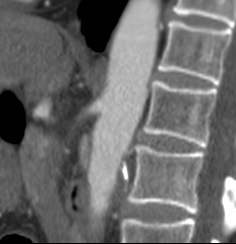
Sagittal CT angiography reformat of the abdominal aorta.
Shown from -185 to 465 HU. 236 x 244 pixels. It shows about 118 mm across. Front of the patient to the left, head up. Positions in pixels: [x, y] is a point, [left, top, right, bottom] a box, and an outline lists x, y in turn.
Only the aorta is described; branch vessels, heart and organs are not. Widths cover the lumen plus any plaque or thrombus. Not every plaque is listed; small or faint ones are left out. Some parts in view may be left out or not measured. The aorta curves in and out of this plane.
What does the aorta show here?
Aorta from the descending thoracic part to the abdominal part: outline [133, 0, 157, 3, 153, 65, 141, 115, 125, 157, 126, 181, 108, 207, 112, 210, 102, 215, 101, 226, 93, 226, 91, 205, 85, 200, 89, 198, 87, 157, 92, 150, 90, 143, 100, 116, 96, 105, 107, 85, 115, 34]
- finding: not aneurysmal, dissected or narrowed
- size: greatest width here about 22 mm
- non-calcified wall material: outline [94, 215, 101, 216, 100, 226, 92, 225]; outline [118, 173, 124, 182, 116, 194, 116, 200, 110, 204, 108, 200]
- wall calcification: [125, 174]